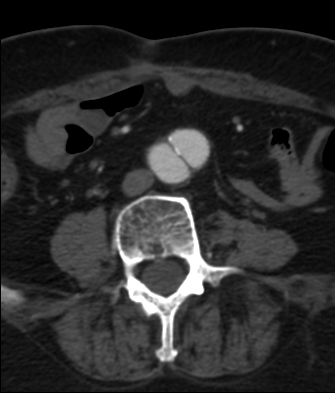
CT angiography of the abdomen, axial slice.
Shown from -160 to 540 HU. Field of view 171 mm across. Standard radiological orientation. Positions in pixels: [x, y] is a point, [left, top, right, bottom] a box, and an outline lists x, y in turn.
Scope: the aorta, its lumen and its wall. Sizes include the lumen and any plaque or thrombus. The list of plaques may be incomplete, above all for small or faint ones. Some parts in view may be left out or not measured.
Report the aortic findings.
Abdominal aorta: [149, 130, 207, 181]
- finding: dissected, with a true and a false lumen
- size: 32 x 22 mm
- true lumen: outline [182, 130, 197, 131, 206, 140, 207, 155, 195, 167, 183, 157, 186, 154, 185, 151, 182, 152, 173, 146, 176, 136, 174, 133], on the left anterior side, near 290 HU
- false lumen: [165, 163], on the right posterior side, near 290 HU